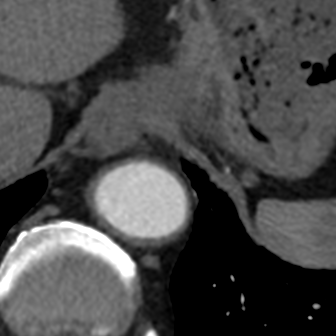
Transverse CT angiogram image through the aorta.
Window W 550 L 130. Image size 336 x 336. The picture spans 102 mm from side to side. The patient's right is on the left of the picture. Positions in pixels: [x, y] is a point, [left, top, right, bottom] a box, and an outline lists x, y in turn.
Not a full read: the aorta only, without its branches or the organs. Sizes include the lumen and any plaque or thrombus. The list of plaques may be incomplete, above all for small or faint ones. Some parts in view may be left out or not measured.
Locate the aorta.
[97, 154, 186, 243].
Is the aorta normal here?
Single lumen, without aneurysm or stenosis.
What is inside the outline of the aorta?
Contrast-filled lumen: outline [141, 163, 172, 176, 184, 195, 184, 216, 165, 235, 131, 235, 99, 210, 97, 192, 103, 179, 119, 167], about 270 HU. Non-calcified plaque or thrombus: outline [133, 154, 157, 156, 176, 173, 170, 175, 146, 162, 118, 164], on the anterior side.
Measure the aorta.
About 27 mm across.